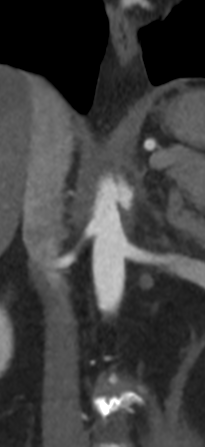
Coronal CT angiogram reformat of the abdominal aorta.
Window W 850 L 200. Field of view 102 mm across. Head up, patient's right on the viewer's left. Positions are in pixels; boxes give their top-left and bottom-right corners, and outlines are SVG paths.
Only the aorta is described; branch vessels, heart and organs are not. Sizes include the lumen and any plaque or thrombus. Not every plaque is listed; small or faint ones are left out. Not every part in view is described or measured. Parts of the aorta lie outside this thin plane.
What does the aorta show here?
Abdominal aorta x1=86 y1=175 x2=135 y2=257: part of a dissection that this cut does not show well, only partly in this plane. False lumen: (x=130, y=197), about 300 HU. Non-calcified wall material: outline M122 213L130 214V222L133 226L129 238L121 222Z.
Abdominal aorta x1=93 y1=256 x2=128 y2=311: not aneurysmal, dissected or narrowed, up to about 16 mm wide on this picture.